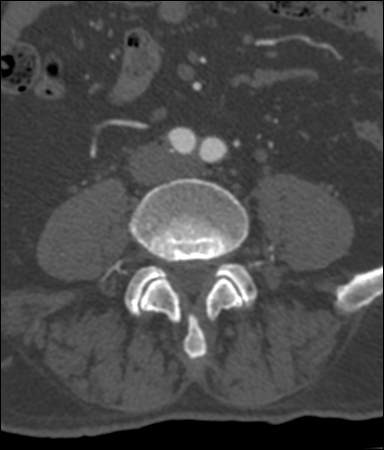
CT angiogram of the lower abdomen, axial slice.
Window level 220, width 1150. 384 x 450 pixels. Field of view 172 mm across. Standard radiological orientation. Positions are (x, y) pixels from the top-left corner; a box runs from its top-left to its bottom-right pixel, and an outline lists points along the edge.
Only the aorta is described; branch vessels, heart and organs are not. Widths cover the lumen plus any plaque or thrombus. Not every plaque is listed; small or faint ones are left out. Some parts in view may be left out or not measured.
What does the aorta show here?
Right iliac artery (174, 131)-(194, 150): not aneurysmal, dissected or narrowed, 10 x 9 mm. Lumen: about 420 HU.
Left iliac artery (201, 140)-(222, 159): not aneurysmal, dissected or narrowed, short axis about 9 mm (oblique cut).